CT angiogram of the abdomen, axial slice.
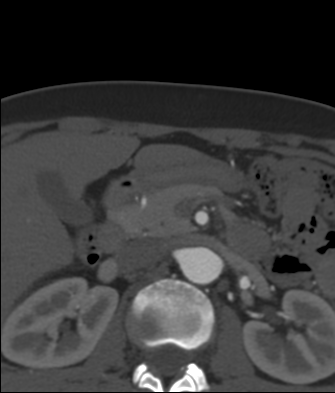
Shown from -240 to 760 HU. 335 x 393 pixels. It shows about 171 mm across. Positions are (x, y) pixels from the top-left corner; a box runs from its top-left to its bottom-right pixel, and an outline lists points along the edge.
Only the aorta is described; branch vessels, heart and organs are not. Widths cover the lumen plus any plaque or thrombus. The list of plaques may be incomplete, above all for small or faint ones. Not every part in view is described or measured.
Aorta:
Abdominal aorta (179, 248)-(220, 283): no aneurysm, dissection or stenosis, measuring 21 by 18 mm. Patent lumen: about 410 HU.
IMPRESSION
No aneurysm, dissection or stenosis here.